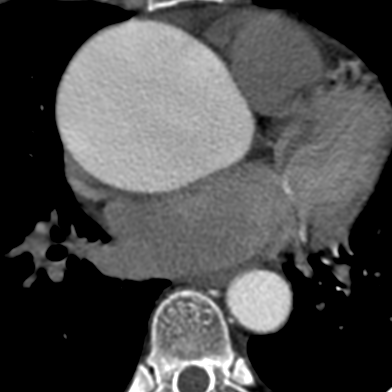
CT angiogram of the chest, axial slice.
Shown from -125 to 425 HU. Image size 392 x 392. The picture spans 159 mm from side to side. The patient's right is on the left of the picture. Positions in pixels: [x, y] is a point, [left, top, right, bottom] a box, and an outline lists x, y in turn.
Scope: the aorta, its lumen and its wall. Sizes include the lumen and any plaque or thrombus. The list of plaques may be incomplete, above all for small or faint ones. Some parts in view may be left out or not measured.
Findings:
Proximal ascending aorta [57, 20, 251, 191]: aneurysmal, about 68 mm wide, cut at a slant.
Descending aorta [226, 270, 291, 332]: no aneurysm, dissection or stenosis, 27 x 25 mm. Lumen: near 320 HU.
IMPRESSION
Aneurysm of the proximal ascending aorta.